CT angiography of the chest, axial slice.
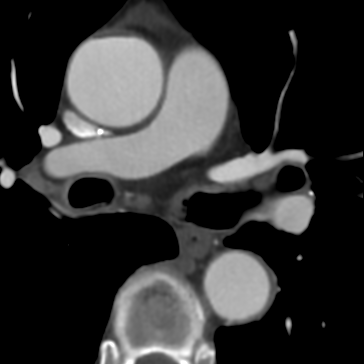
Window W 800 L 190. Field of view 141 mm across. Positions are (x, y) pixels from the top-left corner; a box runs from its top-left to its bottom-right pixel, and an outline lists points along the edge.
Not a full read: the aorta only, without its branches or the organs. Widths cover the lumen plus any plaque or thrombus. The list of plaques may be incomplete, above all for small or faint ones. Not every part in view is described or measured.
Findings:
Ascending aorta outline (103, 38) (137, 38) (145, 41) (156, 52) (161, 66) (161, 92) (156, 104) (140, 120) (128, 125) (109, 125) (93, 120) (76, 106) (69, 94) (69, 69) (77, 50) (89, 40): slightly wide (borderline), with no dissection or stenosis, about 36 mm across.
Descending thoracic aorta outline (224, 254) (247, 255) (265, 272) (268, 282) (265, 304) (247, 317) (228, 318) (221, 315) (210, 302) (205, 289) (207, 271): no aneurysm, dissection or stenosis, diameter about 25 mm. Contrast-filled lumen: near 340 HU.
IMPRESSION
Borderline calibre of the ascending aorta.